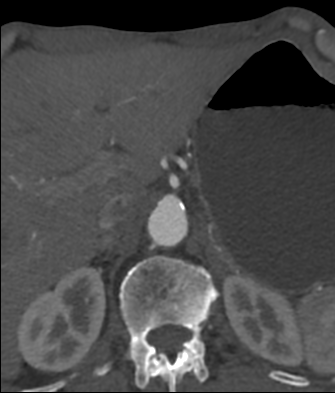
CT angiogram of the abdomen, axial slice.
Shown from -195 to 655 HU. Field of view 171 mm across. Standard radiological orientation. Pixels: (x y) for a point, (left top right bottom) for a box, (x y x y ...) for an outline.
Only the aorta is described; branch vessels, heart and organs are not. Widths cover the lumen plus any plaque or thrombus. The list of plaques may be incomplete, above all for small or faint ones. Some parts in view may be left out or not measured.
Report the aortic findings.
Abdominal aorta (149 202 185 244): no aneurysm, dissection or stenosis, 22 x 19 mm. Patent lumen: about 340 HU.